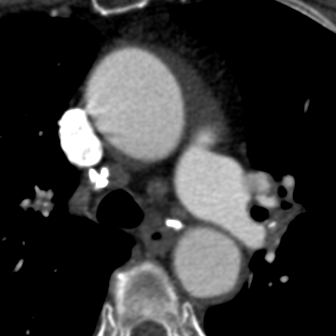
Axial CT angiogram image of the chest.
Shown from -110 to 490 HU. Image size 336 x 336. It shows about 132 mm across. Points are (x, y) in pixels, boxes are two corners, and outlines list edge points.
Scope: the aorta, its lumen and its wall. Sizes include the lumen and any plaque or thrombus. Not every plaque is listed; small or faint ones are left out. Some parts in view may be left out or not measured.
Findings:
Ascending aorta (86, 48)-(182, 158): slightly wide (borderline), with no dissection or stenosis, short axis about 36 mm (oblique cut).
Descending aorta (176, 230)-(250, 302): single lumen, without aneurysm or stenosis, about 29 mm across. Lumen: about 280 HU. Non-calcified plaque or thrombus: outline (240, 248) (250, 264) (250, 278) (243, 292) (226, 302) (205, 299) (206, 296) (228, 291) (234, 285) (239, 270), along the left posterior wall, near 40 HU.
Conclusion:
Borderline calibre of the ascending aorta. Atherosclerosis, with non-calcified plaque or thrombus.